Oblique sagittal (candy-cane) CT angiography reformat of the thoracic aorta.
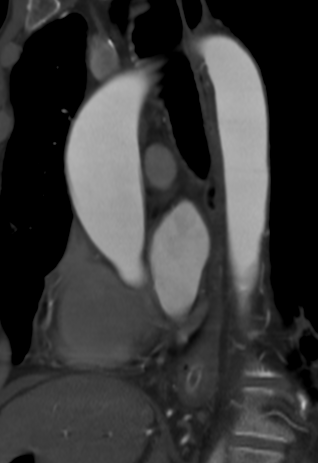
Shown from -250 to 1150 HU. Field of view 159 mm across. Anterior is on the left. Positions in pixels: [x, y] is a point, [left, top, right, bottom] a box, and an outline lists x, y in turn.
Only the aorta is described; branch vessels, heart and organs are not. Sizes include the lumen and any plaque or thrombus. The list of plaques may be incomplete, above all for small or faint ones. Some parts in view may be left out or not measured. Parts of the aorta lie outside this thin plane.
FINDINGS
Ascending aorta outline [135, 70, 143, 70, 147, 78, 147, 89, 137, 120, 137, 145, 142, 176, 143, 243, 141, 250, 135, 254, 110, 261, 91, 241, 72, 203, 66, 175, 66, 151, 72, 124, 91, 95, 116, 75]: borderline calibre; not dissected or narrowed, up to about 37 mm wide on this picture.
Aorta from the arch to the descending thoracic part outline [209, 35, 230, 37, 245, 50, 255, 65, 265, 98, 268, 168, 265, 223, 260, 237, 257, 271, 251, 291, 244, 296, 244, 304, 241, 295, 239, 301, 237, 279, 229, 256, 215, 91, 204, 58, 198, 51, 198, 43]: not aneurysmal, dissected or narrowed, greatest width here about 25 mm.
Impression:
Borderline calibre of the ascending aorta.